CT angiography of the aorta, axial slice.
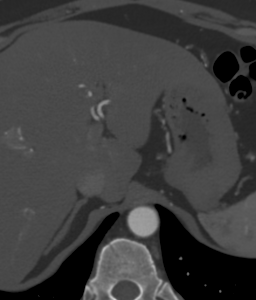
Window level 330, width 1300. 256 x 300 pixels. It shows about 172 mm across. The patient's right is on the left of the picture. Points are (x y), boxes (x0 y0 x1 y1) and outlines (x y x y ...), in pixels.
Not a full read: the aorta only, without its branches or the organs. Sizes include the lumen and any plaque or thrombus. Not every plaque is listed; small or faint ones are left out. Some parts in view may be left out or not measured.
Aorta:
Aorta (128 206 157 236): not aneurysmal, dissected or narrowed, measuring 21 by 20 mm.
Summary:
No aneurysm, dissection or stenosis here.